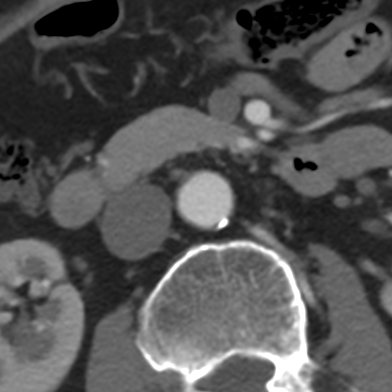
Axial CT angiography image of the abdomen.
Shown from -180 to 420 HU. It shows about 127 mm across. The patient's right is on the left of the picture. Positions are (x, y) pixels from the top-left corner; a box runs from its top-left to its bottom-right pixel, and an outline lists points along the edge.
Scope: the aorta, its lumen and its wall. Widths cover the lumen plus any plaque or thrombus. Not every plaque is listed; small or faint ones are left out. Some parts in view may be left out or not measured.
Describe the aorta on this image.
Abdominal aorta outline (200, 171) (216, 173) (230, 189) (232, 207) (230, 221) (225, 226) (198, 226) (179, 211) (181, 180) (188, 173): no aneurysm, dissection or stenosis, measuring 20 by 17 mm. Wall calcification: (223, 223), on the left posterior side.